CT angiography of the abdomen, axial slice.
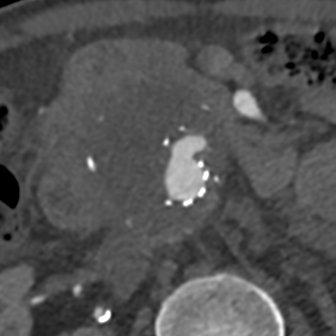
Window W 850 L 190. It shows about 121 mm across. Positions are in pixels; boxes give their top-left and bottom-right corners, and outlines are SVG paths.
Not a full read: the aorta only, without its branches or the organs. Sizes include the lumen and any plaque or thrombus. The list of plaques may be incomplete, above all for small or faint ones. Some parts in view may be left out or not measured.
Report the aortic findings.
Abdominal aorta x1=81 y1=76 x2=229 y2=237: aneurysmal dilatation, about 56 mm across. Lumen: outline M187 136H201L205 142L190 158L198 183L188 197L178 200L168 193L165 177L172 147Z, on the left posterior side, near 370 HU. Non-calcified plaque or thrombus: (x=125, y=161), nearly circumferential, near 30 HU. A stent is in place; its struts show as bright spots around the lumen.